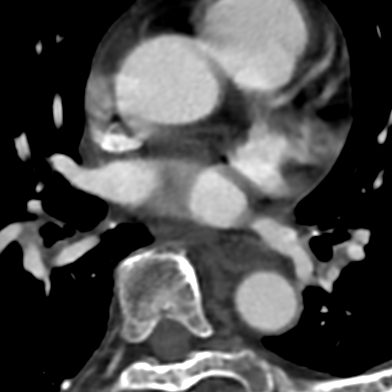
Axial CT angiogram image of the chest.
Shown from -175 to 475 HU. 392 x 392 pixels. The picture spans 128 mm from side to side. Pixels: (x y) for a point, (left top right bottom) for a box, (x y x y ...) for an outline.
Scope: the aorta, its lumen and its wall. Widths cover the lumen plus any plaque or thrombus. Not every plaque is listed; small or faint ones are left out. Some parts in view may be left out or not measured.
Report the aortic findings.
Proximal ascending aorta (115 36 218 125): no aneurysm, dissection or stenosis, measuring 34 by 29 mm.
Descending thoracic aorta (238 271 296 330): single lumen, without aneurysm or stenosis, about 20 mm across.